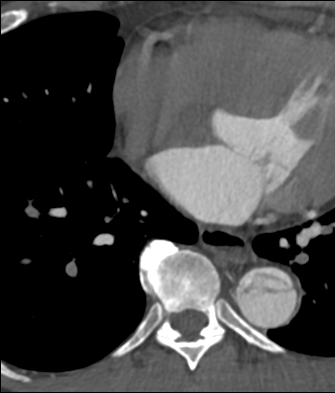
Transverse CT angiography image through the chest.
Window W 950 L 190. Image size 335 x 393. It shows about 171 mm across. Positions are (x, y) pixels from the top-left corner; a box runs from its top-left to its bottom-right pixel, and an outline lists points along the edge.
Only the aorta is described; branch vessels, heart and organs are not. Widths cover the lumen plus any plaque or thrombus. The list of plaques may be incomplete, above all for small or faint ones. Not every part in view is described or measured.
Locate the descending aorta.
Outline (264, 267) (273, 267) (284, 272) (289, 277) (295, 291) (295, 303) (292, 310) (277, 325) (262, 326) (252, 323) (241, 311) (237, 301) (237, 287) (240, 280) (249, 271).
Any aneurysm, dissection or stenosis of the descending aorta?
Dissection, with two lumens.
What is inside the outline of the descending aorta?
True lumen: (278, 280), on the anterior side, near 350 HU. False lumen: (265, 308), along the posterior wall, about 350 HU.
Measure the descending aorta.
31 x 30 mm.